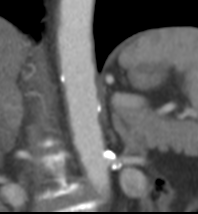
CT angiography of the abdomen, coronal view.
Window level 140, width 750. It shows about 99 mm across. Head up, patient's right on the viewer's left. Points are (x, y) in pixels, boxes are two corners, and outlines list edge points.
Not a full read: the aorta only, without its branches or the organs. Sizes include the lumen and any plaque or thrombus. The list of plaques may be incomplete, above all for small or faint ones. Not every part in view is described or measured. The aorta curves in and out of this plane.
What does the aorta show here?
[{"segment": "aorta from the descending thoracic part to the abdominal part", "location": "outline (62, 0) (91, 0) (95, 10) (89, 51) (92, 59) (98, 59) (93, 87) (103, 95) (96, 120) (103, 148) (116, 154) (106, 168) (104, 186) (88, 175) (72, 119) (63, 114) (60, 92) (67, 86) (59, 80) (61, 54) (54, 23)", "finding": "not aneurysmal, dissected or narrowed", "size": "greatest width here about 19 mm", "non-calcified wall material": "(57, 23); (66, 109); (96, 69)", "calcified plaque": "(63, 78); (98, 108); (109, 154)"}]